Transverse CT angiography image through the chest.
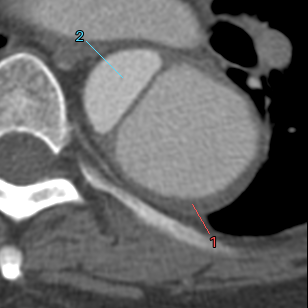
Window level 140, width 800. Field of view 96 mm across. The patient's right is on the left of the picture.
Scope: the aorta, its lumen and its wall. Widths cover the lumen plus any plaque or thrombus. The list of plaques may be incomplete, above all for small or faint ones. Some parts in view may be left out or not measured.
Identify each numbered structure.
1. Non-calcified plaque or thrombus in the descending aorta.
2. True lumen of the descending aorta.
Aneurysm with dissection of the descending aorta.